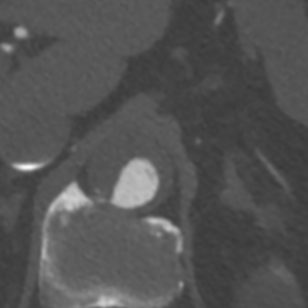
CT angiogram of the aorta, axial slice.
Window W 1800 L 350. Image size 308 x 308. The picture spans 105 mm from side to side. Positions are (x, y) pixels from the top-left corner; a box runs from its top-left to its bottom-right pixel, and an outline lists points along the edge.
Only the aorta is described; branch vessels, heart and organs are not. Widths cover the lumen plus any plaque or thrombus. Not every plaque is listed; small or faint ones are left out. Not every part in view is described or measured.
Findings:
Aorta outline (118, 126) (148, 128) (166, 144) (172, 156) (170, 185) (153, 204) (142, 210) (112, 208) (96, 196) (88, 180) (90, 150) (106, 132): dissection, with two lumens, diameter about 29 mm. True lumen: outline (133, 158) (146, 158) (156, 168) (158, 190) (154, 198) (142, 206) (118, 208) (110, 202) (113, 186) (121, 168), on the posterior side. False lumen: (115, 151), along the anterior wall, near 50 HU.
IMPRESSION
Dissection of the aorta.